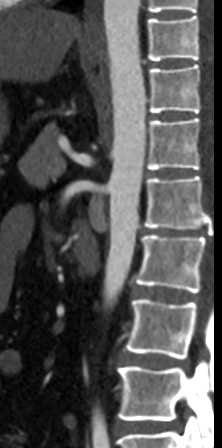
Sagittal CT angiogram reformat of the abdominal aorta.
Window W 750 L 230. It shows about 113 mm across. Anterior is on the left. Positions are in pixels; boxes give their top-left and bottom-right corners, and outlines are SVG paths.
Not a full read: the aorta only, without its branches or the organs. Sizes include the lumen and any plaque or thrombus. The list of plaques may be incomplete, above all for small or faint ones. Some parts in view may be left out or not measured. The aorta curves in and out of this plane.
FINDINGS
Aorta from the descending thoracic part to the abdominal part x1=104 y1=0 x2=145 y2=302: normal, greatest width here about 17 mm.
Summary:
Normal aorta here.